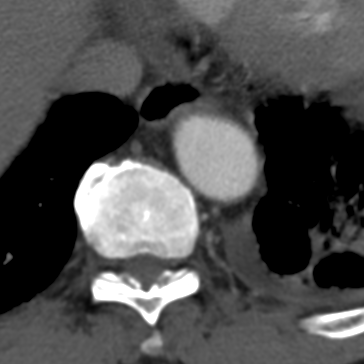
Transverse CT angiography image through the aorta.
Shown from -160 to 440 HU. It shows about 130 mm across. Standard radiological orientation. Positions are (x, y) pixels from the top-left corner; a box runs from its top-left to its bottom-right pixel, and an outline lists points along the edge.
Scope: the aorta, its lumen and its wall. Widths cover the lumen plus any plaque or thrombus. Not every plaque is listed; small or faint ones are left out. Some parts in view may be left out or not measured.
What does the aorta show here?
[{"segment": "aorta", "location": "(176, 118)-(255, 198)", "finding": "not aneurysmal, dissected or narrowed", "size": "about 25 mm wide, cut at a slant", "patent lumen": "near 250 HU"}]